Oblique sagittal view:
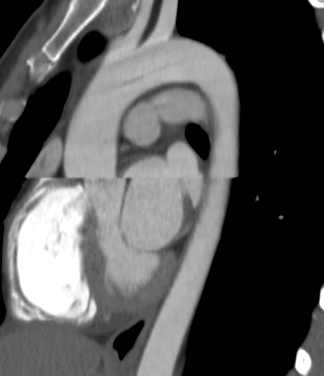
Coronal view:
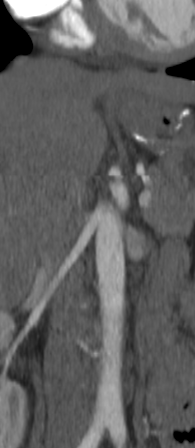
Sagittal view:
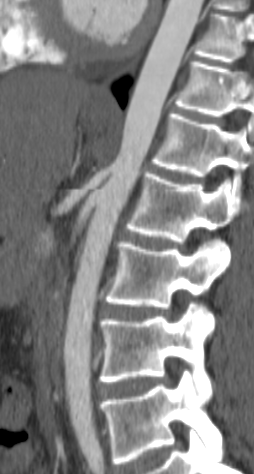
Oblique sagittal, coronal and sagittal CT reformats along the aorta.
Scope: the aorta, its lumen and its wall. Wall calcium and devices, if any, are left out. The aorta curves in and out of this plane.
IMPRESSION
Arterial phase. The aortic blood measures about 300 HU. Normal aorta of an adult under 30.